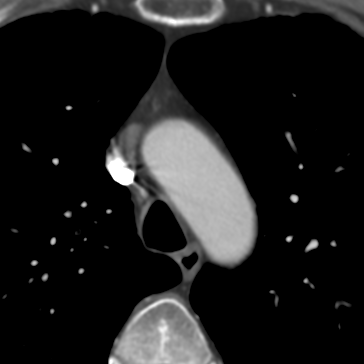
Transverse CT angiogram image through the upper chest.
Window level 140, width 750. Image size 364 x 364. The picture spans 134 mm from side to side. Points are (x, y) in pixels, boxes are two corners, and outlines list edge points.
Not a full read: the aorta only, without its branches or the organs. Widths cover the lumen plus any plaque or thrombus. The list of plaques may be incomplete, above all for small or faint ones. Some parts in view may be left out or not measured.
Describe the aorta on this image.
Aortic arch: outline (169, 125) (188, 125) (199, 132) (239, 181) (252, 213) (250, 241) (239, 256) (216, 258) (207, 249) (145, 160) (147, 136) (160, 126)
- finding: no aneurysm, dissection or stenosis
- size: seen along its length, about 24 mm in width